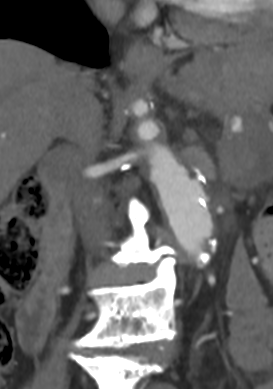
Coronal CT angiogram reformat of the abdominal aorta.
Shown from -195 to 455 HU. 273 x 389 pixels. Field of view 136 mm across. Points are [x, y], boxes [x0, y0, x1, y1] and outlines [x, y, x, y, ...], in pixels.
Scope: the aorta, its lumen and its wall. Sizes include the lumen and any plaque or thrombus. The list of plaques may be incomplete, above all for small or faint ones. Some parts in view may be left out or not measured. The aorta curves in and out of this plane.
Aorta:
Abdominal aorta outline [154, 147, 164, 147, 179, 167, 200, 172, 204, 178, 198, 183, 212, 210, 215, 228, 211, 231, 216, 240, 205, 261, 195, 261, 190, 251, 180, 248, 183, 245, 168, 220, 158, 187, 151, 186, 135, 165, 140, 157, 153, 157]: not aneurysmal, dissected or narrowed, cut off-center by this plane. Lumen: outline [155, 147, 159, 150, 164, 147, 176, 164, 183, 167, 189, 181, 196, 179, 201, 188, 203, 195, 197, 197, 198, 202, 206, 206, 211, 226, 209, 235, 201, 238, 195, 253, 181, 244, 170, 223, 158, 185, 151, 178, 151, 170, 155, 168, 151, 163], near 260 HU. Non-calcified wall material: outline [140, 157, 151, 158, 150, 163, 153, 168, 150, 170, 150, 178, 156, 183, 155, 186, 150, 185, 150, 182, 144, 178, 145, 175, 141, 168, 135, 165, 135, 160]; outline [203, 237, 207, 238, 208, 251, 197, 249]. Calcified plaque: [201, 178]; [202, 202]; [204, 257].
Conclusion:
No aneurysm, dissection or stenosis here. Atherosclerosis, with calcified plaque and non-calcified plaque or thrombus.